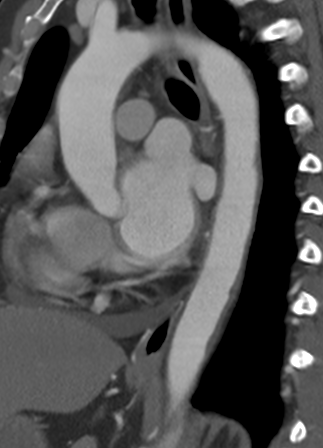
Oblique sagittal (candy-cane) CT angiography reformat of the thoracic aorta.
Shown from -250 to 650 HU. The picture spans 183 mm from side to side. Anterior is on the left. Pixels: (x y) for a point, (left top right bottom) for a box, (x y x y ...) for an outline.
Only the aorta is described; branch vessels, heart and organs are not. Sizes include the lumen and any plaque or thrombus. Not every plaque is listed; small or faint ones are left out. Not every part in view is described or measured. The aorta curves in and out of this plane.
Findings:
Aorta from the ascending part to the arch outline (107 23 114 23 113 31 118 34 139 32 150 36 154 44 147 55 128 72 114 96 109 118 114 155 113 176 111 181 97 181 95 178 74 176 68 168 60 131 59 97 74 63 89 45 93 27): not aneurysmal, dissected or narrowed, up to about 30 mm wide on this picture.
Descending thoracic aorta outline (183 36 218 45 241 66 256 101 253 163 257 181 239 269 177 413 171 407 168 388 170 350 204 269 225 173 225 123 199 72 199 61 185 50): unremarkable, cut off-center by this plane.
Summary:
No aneurysm, dissection or stenosis here.